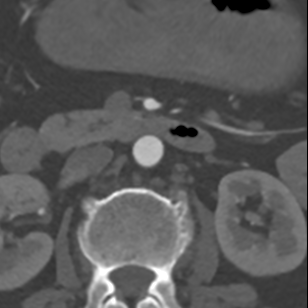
Transverse CT angiogram image through the abdomen.
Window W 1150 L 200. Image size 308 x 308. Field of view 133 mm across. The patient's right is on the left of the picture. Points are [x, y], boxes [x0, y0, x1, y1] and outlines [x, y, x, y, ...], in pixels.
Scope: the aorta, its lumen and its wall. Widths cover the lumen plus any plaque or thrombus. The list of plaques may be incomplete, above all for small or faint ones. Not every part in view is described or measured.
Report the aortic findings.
Abdominal aorta outline [142, 136, 155, 136, 161, 140, 162, 155, 153, 166, 142, 166, 132, 154, 134, 143]: unremarkable, about 14 mm across.